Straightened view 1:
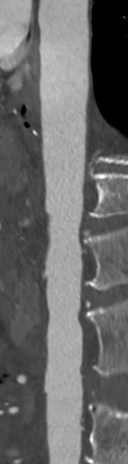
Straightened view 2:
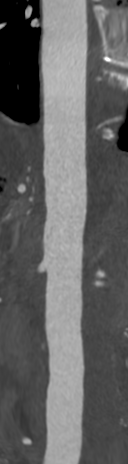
CT angiogram: the aorta straightened along its center line, two perpendicular views.
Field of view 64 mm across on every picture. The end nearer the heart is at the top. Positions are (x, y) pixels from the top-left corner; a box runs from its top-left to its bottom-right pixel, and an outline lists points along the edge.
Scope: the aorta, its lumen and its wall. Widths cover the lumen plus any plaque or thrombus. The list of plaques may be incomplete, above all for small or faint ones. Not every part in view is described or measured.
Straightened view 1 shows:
Aorta from the descending thoracic part to the abdominal part outline (41, 0) (87, 0) (88, 87) (77, 311) (82, 333) (83, 428) (77, 463) (50, 463) (47, 438) (50, 313) (45, 262) (50, 216) (45, 202) (39, 89): not aneurysmal, dissected or narrowed, up to about 24 mm wide on this picture.
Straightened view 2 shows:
Aorta from the descending thoracic part to the abdominal part outline (42, 0) (86, 1) (86, 210) (81, 238) (79, 318) (83, 394) (77, 463) (45, 463) (50, 352) (45, 313) (48, 277) (42, 266) (47, 220) (43, 173): not aneurysmal, dissected or narrowed, up to about 22 mm wide on this picture.
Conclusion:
No aneurysm, dissection or stenosis here.